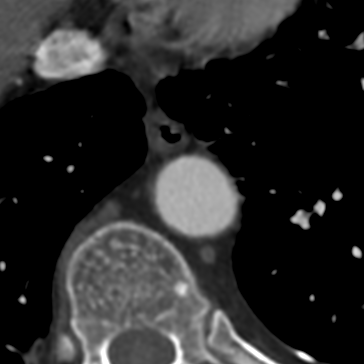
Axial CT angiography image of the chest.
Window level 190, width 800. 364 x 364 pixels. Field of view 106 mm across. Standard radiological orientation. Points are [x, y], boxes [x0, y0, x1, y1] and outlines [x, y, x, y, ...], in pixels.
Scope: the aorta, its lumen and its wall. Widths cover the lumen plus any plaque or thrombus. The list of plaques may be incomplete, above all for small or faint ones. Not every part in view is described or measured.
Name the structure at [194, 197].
Contrast-filled lumen of the descending thoracic aorta.
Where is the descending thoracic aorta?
[157, 158, 234, 235].
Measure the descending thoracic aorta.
Measuring 25 by 21 mm.
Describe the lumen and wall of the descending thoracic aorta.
Contrast-filled lumen: near 330 HU.
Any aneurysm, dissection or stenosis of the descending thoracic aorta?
Single lumen, without aneurysm or stenosis.